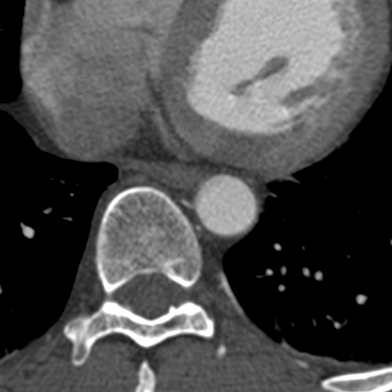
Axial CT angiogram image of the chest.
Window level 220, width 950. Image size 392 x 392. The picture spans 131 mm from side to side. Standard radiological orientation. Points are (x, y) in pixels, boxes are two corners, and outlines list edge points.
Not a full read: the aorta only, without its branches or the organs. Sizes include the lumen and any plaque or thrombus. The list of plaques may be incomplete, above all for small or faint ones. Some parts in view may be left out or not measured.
Findings:
Descending aorta (198, 177)-(253, 232): no aneurysm, dissection or stenosis, 20 x 19 mm.
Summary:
No aneurysm, dissection or stenosis here.